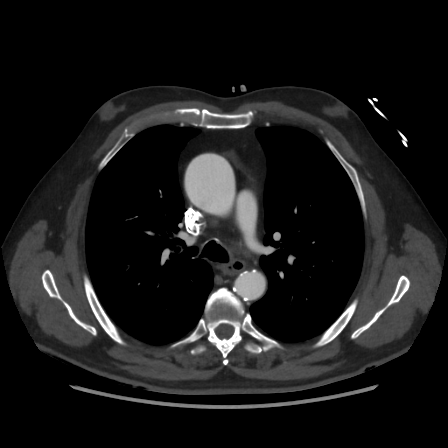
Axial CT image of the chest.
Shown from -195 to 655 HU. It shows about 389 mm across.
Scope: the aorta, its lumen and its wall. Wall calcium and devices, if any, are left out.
In view: ascending aorta and descending thoracic aorta.
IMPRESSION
Contrast-enhanced, arterial phase. Attenuation in the aorta is near 370 HU. No aneurysm or dissection.